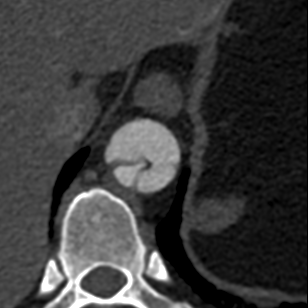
Transverse CT angiography image through the chest.
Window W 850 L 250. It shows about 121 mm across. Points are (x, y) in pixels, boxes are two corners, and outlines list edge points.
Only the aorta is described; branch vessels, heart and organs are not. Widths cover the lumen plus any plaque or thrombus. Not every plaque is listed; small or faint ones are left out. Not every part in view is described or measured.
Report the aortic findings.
Descending aorta outline (141, 120) (162, 125) (174, 137) (179, 151) (172, 177) (153, 191) (141, 191) (135, 186) (122, 184) (107, 160) (107, 149) (112, 137) (128, 123): dissection, 28 x 27 mm. True lumen: (127, 175), on the right posterior side, near 370 HU. False lumen: (146, 140), near 340 HU.